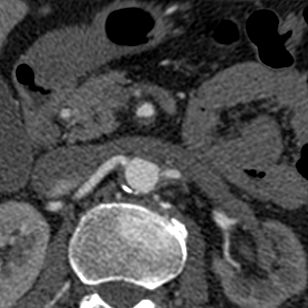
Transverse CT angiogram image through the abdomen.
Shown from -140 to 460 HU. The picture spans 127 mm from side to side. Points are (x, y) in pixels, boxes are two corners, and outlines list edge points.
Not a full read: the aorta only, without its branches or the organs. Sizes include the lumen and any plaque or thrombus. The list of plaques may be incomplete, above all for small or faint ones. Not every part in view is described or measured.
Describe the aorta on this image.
Abdominal aorta: (125, 160)-(158, 194)
- finding: single lumen, without aneurysm or stenosis
- size: 16 x 14 mm
- patent lumen: near 280 HU
- wall calcification: (126, 189), along the right posterior wall